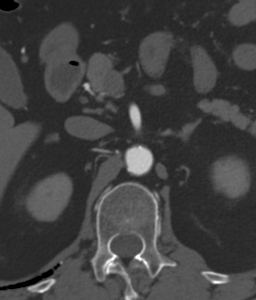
Axial CT angiography image of the aorta.
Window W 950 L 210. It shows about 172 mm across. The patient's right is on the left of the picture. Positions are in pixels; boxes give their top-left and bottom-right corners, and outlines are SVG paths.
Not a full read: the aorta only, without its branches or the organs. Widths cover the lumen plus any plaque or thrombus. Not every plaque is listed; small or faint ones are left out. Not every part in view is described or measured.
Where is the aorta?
x1=125 y1=145 x2=152 y2=174.
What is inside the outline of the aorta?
Patent lumen: about 450 HU.
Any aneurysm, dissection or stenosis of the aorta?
Not aneurysmal, dissected or narrowed.
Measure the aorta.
Diameter about 20 mm.